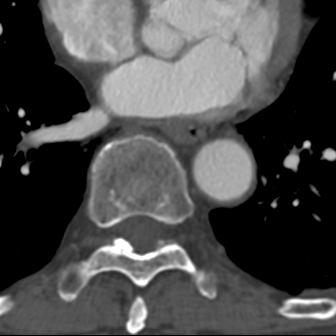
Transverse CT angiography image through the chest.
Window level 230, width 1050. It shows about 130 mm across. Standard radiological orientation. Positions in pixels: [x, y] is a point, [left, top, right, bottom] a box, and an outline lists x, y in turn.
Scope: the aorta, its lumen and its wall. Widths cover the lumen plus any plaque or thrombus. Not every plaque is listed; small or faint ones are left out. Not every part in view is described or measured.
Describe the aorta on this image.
Descending aorta [190, 139, 256, 205]: not aneurysmal, dissected or narrowed, measuring 26 by 25 mm. Contrast-filled lumen: outline [223, 141, 237, 144, 246, 153, 251, 170, 248, 186, 239, 195, 229, 198, 218, 198, 206, 192, 195, 176, 195, 163, 202, 150], about 400 HU. Non-calcified wall material: outline [204, 192, 218, 199, 240, 195, 242, 199, 233, 204, 213, 204, 202, 196], along the posterior wall.